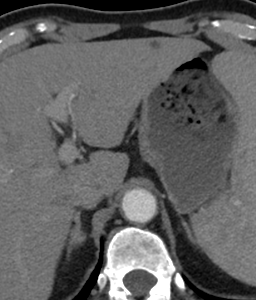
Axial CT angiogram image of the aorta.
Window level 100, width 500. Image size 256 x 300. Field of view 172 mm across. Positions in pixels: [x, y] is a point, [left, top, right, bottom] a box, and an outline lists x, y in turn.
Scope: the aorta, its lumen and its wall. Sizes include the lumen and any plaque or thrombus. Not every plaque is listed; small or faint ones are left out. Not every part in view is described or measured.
Findings:
Aorta [120, 190, 157, 226]: no aneurysm, dissection or stenosis, diameter about 25 mm. Patent lumen: outline [133, 190, 140, 190, 142, 193, 148, 193, 154, 200, 154, 210, 146, 220, 130, 219, 123, 208, 124, 197], near 210 HU. Non-calcified plaque or thrombus: outline [121, 202, 127, 217, 130, 220, 139, 220, 141, 222, 146, 221, 153, 214, 156, 203, 157, 209, 155, 220, 149, 225, 132, 225, 122, 215, 120, 209], on the posterior side.
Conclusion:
No aneurysm, dissection or stenosis here. Atherosclerosis, with non-calcified plaque or thrombus.